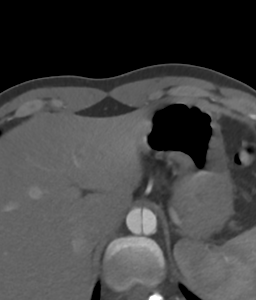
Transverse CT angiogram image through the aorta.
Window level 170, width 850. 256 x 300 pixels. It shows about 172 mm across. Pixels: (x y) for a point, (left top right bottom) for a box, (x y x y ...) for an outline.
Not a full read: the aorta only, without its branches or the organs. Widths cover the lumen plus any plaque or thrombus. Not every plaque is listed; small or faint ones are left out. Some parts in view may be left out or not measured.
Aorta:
Aorta (127 209 155 233): dissected, with a true and a false lumen, measuring 20 by 17 mm. True lumen: outline (143 209 149 210 155 216 154 230 149 233 144 233 143 231), on the left side, near 340 HU. False lumen: outline (134 209 140 209 140 232 133 232 127 224 127 216), on the right side, near 300 HU.
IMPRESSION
Dissection of the aorta.